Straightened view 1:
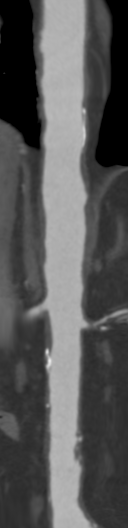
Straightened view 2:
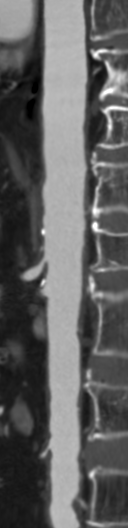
Straightened (curved planar) CT angiogram reformats of the aorta in two planes at right angles.
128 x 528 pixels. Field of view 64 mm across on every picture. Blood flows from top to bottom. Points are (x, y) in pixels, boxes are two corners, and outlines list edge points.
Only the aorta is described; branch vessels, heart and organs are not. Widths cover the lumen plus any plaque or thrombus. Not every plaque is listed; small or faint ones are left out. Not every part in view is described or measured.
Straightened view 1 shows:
Aorta from the descending thoracic part to the abdominal part (39, 0)-(93, 527): not aneurysmal, dissected or narrowed, greatest width here about 22 mm. Non-calcified plaque or thrombus: (47, 440); (49, 338); (84, 168). Calcified plaque: (49, 361); (83, 129).
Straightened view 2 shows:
Aorta from the descending thoracic part to the abdominal part (40, 0)-(87, 527): not aneurysmal, dissected or narrowed, greatest width here about 22 mm. Non-calcified plaque or thrombus: (76, 505). Calcified plaque: (43, 231); (43, 282).
Conclusion:
No aneurysm, dissection or stenosis here. Atherosclerosis, with calcified and non-calcified wall material.